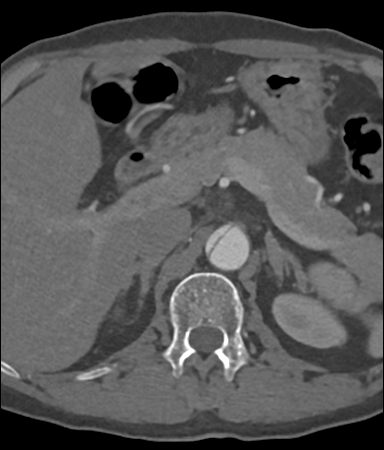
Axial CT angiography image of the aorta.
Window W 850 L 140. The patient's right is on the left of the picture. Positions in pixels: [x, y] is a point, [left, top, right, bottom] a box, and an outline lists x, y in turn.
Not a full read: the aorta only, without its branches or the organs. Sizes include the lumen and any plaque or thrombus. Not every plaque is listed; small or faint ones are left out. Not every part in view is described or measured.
Findings:
Aorta [206, 228, 249, 270]: dissected, with a true and a false lumen. True lumen: outline [221, 231, 225, 233, 216, 239, 210, 254, 207, 255, 206, 237], along the right anterior wall, near 290 HU. False lumen: outline [234, 228, 240, 228, 246, 235, 249, 247, 248, 257, 237, 269, 221, 269, 210, 261, 212, 249, 218, 239, 228, 230], about 290 HU.
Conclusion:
Dissection of the aorta.